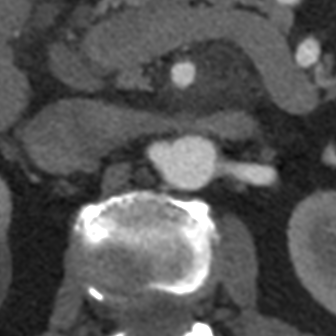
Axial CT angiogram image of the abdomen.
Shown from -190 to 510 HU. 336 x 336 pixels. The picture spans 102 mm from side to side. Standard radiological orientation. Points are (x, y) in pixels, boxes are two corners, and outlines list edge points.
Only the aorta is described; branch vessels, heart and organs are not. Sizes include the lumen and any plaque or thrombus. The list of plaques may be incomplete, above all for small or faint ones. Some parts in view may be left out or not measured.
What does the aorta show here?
Abdominal aorta (151, 138)-(217, 188): not aneurysmal, dissected or narrowed, short axis about 15 mm (oblique cut).